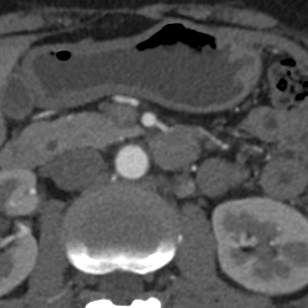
Axial CT angiogram image of the abdomen.
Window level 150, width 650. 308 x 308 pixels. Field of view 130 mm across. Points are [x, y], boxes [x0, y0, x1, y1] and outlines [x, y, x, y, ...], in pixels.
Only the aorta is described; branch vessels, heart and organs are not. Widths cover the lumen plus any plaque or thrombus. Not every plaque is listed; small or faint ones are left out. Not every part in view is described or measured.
FINDINGS
Abdominal aorta [117, 147, 146, 176]: normal, measuring 13 by 13 mm. Contrast-filled lumen: about 300 HU.
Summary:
Normal aorta here.